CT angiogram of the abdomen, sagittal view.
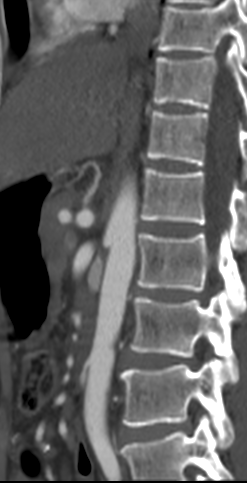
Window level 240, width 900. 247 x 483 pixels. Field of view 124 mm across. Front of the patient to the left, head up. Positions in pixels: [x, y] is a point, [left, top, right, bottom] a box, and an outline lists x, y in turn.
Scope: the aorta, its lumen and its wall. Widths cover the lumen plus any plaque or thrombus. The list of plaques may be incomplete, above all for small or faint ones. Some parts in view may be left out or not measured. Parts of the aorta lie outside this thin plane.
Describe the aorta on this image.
Abdominal aorta outline [126, 181, 131, 181, 135, 189, 135, 248, 122, 320, 112, 345, 113, 362, 105, 393, 105, 434, 114, 454, 96, 454, 86, 426, 85, 395, 89, 361, 99, 315, 100, 296, 110, 251, 104, 244, 103, 238, 113, 208]: normal, cut off-center by this plane.